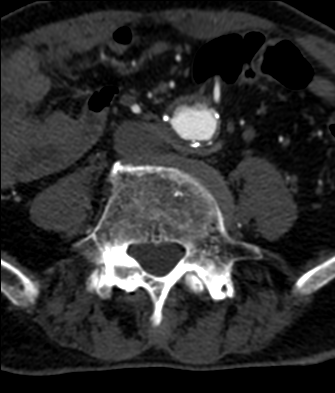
Transverse CT angiogram image through the abdomen.
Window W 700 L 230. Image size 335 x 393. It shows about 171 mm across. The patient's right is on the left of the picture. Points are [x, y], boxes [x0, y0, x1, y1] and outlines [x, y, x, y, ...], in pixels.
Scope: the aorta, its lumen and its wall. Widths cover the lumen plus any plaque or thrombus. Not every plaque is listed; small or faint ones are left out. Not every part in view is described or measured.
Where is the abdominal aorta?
[162, 97, 222, 151].
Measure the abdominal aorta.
About 30 mm across.
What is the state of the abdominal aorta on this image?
Aneurysm.
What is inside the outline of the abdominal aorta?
Lumen: outline [185, 109, 206, 110, 215, 118, 214, 131, 208, 138, 200, 140, 184, 138, 176, 130, 172, 119], near 460 HU. Non-calcified wall material: outline [163, 117, 171, 120, 172, 126, 184, 139, 192, 140, 189, 144, 195, 148, 194, 151, 185, 151, 174, 147, 165, 138, 162, 131], along the right posterior wall; outline [181, 97, 200, 98, 207, 101, 216, 111, 211, 113, 206, 109, 185, 108, 176, 115, 164, 112, 174, 100], on the anterior side; outline [217, 121, 220, 123, 218, 136, 207, 144, 209, 147, 198, 151, 197, 148, 203, 146, 202, 140, 208, 139, 215, 131], along the left posterior wall. Wall calcification: [166, 118], on the right side; [196, 144], on the posterior side.